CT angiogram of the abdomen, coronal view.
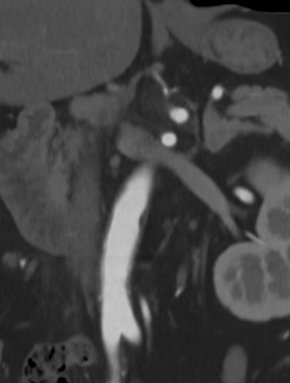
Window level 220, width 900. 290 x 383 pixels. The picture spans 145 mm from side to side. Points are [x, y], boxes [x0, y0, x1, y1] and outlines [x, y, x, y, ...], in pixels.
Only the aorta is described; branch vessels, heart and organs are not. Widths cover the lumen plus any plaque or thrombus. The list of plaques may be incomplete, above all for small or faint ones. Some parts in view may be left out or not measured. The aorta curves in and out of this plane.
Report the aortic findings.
Abdominal aorta outline [137, 173, 149, 176, 144, 206, 148, 213, 124, 285, 138, 332, 135, 337, 122, 335, 114, 350, 108, 351, 98, 309, 102, 302, 98, 292, 102, 286, 104, 233, 110, 227, 108, 221, 113, 215, 111, 206, 116, 193]: single lumen, without aneurysm or stenosis, greatest width here about 17 mm. Non-calcified wall material: [118, 195]; [143, 217].